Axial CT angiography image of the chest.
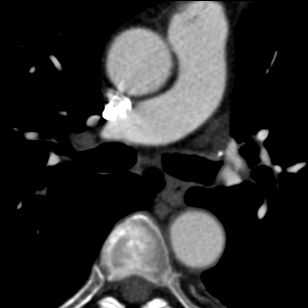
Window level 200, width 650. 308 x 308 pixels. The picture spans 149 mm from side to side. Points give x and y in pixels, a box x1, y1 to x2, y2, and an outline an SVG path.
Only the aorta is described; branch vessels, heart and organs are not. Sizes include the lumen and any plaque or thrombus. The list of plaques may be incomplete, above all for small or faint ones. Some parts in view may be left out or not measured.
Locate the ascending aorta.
x1=108 y1=29 x2=171 y2=93.
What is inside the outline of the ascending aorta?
Lumen: near 320 HU.
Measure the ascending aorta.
About 31 mm across.
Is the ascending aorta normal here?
Single lumen, without aneurysm or stenosis.
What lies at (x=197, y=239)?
Lumen of the descending aorta.
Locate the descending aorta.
x1=166 y1=208 x2=222 y2=270.
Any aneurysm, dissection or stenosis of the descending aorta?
No aneurysm, dissection or stenosis.
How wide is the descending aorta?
About 29 mm across.
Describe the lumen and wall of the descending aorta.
Lumen: near 310 HU.